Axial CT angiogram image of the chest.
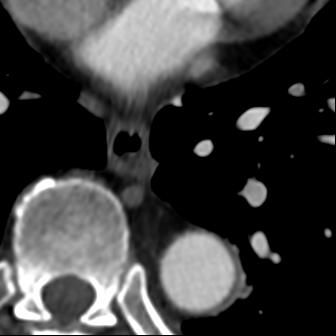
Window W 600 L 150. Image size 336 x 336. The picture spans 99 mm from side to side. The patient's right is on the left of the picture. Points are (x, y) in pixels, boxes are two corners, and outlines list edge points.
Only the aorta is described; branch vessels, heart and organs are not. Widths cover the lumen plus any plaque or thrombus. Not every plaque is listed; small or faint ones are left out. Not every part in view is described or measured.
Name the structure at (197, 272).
Lumen of the descending thoracic aorta.
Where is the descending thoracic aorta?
Outline (186, 236) (210, 236) (223, 243) (237, 259) (237, 289) (218, 308) (202, 310) (179, 305) (163, 282) (165, 257).
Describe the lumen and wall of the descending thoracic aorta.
Lumen: about 290 HU.
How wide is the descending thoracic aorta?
23 x 22 mm.
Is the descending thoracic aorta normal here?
Not aneurysmal, dissected or narrowed.